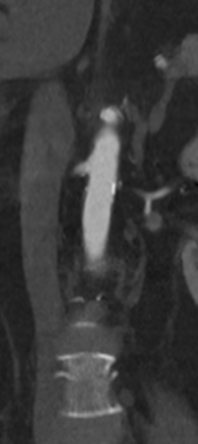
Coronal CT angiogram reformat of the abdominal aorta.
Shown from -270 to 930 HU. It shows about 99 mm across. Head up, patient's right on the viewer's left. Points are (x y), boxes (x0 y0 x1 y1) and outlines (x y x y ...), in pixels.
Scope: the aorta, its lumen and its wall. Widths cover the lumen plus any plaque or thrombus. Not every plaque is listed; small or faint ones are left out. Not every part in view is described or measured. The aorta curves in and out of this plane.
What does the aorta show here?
Aorta from the diaphragm to the abdominal part (82 109 121 258): single lumen, without aneurysm or stenosis, only partly in this plane. Calcified plaque: (113 186).